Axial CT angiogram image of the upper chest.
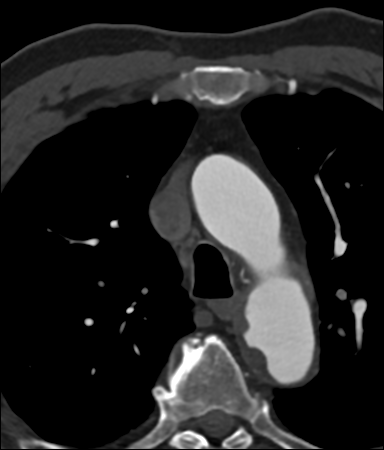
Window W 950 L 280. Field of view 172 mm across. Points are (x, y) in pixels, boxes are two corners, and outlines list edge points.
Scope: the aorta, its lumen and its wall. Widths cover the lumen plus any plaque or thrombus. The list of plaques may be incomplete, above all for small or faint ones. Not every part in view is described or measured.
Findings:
Aortic arch outline (213, 155) (228, 156) (245, 165) (266, 186) (276, 205) (282, 270) (299, 284) (312, 328) (311, 360) (297, 380) (267, 377) (253, 369) (246, 359) (249, 327) (246, 306) (260, 278) (238, 252) (207, 230) (198, 213) (192, 177) (197, 166): no aneurysm, dissection or stenosis, seen along its length, about 32 mm in width. Non-calcified plaque or thrombus: outline (246, 346) (256, 347) (264, 354) (271, 377) (251, 367) (246, 359).
Conclusion:
No aneurysm, dissection or stenosis here. Non-calcified plaque or thrombus.